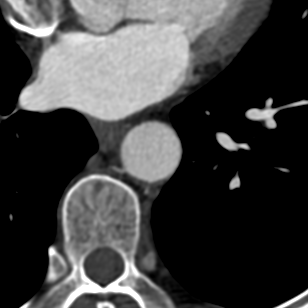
Transverse CT angiography image through the chest.
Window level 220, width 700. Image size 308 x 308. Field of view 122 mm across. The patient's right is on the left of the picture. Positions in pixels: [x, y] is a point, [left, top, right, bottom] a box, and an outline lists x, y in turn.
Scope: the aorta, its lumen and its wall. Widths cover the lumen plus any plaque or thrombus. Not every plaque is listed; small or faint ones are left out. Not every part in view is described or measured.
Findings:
Descending thoracic aorta outline [148, 122, 169, 127, 179, 142, 177, 164, 162, 179, 140, 179, 124, 168, 121, 155, 124, 139, 135, 127]: no aneurysm, dissection or stenosis, diameter about 23 mm.
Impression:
No aneurysm, dissection or stenosis here.